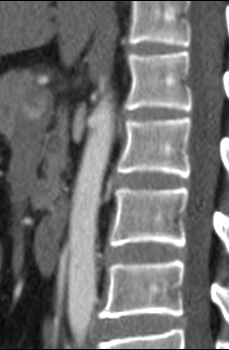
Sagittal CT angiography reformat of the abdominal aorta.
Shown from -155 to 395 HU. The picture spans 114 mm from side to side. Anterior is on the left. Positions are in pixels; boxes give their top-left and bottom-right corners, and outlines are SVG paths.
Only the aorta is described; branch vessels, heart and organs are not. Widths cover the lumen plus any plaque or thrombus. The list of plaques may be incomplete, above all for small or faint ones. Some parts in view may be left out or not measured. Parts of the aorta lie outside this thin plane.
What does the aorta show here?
Abdominal aorta outline M105 96H110L108 102L113 113L94 222V236L98 242L93 247L96 294L86 329H73L69 314L68 246L73 196L93 132L88 120Z: no aneurysm, dissection or stenosis, up to about 13 mm wide on this picture.